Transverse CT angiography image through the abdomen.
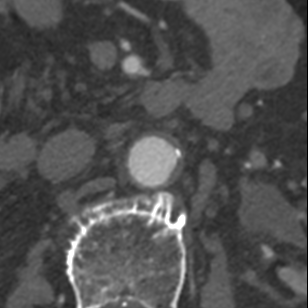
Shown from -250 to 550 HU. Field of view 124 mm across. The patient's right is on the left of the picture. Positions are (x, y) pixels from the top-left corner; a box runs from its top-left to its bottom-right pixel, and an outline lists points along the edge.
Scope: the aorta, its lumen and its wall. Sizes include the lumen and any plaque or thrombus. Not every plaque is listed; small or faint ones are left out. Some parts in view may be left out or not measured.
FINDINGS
Abdominal aorta (130, 137)-(179, 184): no aneurysm, dissection or stenosis, measuring 21 by 18 mm. Patent lumen: near 290 HU. Wall calcification: (177, 152), on the left side.
IMPRESSION
No aneurysm, dissection or stenosis here. Atherosclerosis, with calcified plaque.